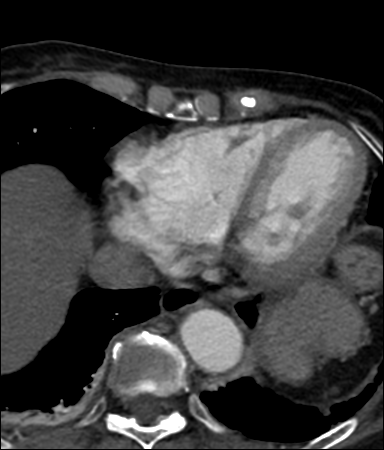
CT angiography of the aorta, axial slice.
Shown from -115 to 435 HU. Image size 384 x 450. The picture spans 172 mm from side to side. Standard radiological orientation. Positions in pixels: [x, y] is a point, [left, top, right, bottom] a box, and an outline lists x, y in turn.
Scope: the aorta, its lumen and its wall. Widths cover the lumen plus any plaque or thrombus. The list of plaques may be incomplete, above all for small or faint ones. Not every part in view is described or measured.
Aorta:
Aorta outline [200, 309, 213, 309, 229, 317, 242, 336, 242, 353, 239, 360, 224, 371, 206, 371, 192, 359, 183, 344, 180, 326, 192, 312]: single lumen, without aneurysm or stenosis, short axis about 25 mm (oblique cut).
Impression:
No aneurysm, dissection or stenosis here.